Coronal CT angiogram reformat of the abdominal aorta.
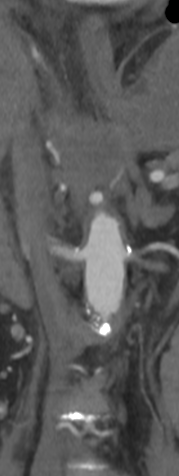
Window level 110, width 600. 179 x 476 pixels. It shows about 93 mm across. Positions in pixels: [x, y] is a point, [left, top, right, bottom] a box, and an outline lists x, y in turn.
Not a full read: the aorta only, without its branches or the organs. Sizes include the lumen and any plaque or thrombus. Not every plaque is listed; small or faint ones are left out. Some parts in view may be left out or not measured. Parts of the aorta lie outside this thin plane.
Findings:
Abdominal aorta outline [96, 218, 115, 219, 124, 250, 120, 299, 116, 311, 111, 311, 106, 320, 109, 325, 106, 335, 99, 335, 97, 325, 90, 317, 99, 312, 90, 303, 86, 288, 86, 272, 88, 270, 86, 246, 92, 223]: single lumen, without aneurysm or stenosis, greatest width here about 19 mm. Wall calcification: [106, 327].
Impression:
No aneurysm, dissection or stenosis here. Atherosclerosis, with aortic wall calcification.